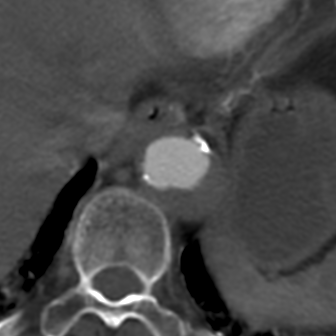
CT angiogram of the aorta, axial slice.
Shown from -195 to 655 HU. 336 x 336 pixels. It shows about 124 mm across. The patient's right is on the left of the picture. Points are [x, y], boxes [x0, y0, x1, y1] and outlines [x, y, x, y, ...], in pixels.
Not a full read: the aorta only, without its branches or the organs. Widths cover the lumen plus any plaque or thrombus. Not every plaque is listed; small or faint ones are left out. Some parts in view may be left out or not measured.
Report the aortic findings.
Aorta [142, 134, 218, 210]: dissection, with two lumens, diameter about 28 mm. True lumen: [174, 161], on the right anterior side. False lumen: [189, 197], on the left posterior side, about 60 HU.